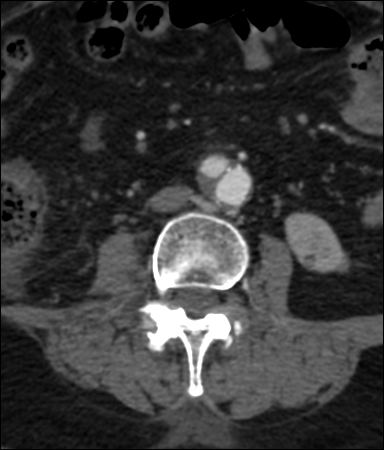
Transverse CT angiogram image through the abdomen.
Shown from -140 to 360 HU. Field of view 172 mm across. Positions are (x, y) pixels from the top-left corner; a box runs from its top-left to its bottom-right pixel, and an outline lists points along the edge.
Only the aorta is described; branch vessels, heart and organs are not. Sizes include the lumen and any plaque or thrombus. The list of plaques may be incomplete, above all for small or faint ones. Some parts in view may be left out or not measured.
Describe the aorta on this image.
Abdominal aorta: (198, 156)-(249, 204)
- finding: dissection
- size: measuring 25 by 19 mm
- true lumen: outline (237, 165) (249, 177) (249, 188) (245, 198) (239, 204) (217, 201) (216, 185) (224, 174) (230, 174) (231, 169), along the left posterior wall, about 230 HU
- false lumen: outline (208, 158) (224, 159) (227, 161) (227, 167) (218, 176) (209, 176) (201, 170), on the right anterior side, near 200 HU
- non-calcified wall material: (208, 184), on the right side; (231, 163), on the left anterior side